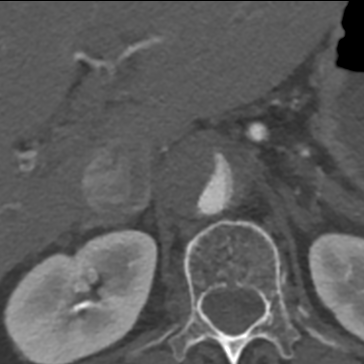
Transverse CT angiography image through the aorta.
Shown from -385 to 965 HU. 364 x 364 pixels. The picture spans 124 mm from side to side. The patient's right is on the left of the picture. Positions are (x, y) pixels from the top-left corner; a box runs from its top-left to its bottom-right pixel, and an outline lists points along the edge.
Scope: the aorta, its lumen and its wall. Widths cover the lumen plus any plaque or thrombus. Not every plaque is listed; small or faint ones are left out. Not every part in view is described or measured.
Findings:
Aorta (162, 133)-(249, 215): dissection, with two lumens, 31 x 28 mm. True lumen: (213, 197), on the left posterior side, about 540 HU. False lumen: (184, 177), near 70 HU.
Conclusion:
Dissection of the aorta.